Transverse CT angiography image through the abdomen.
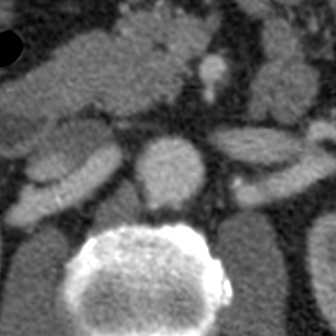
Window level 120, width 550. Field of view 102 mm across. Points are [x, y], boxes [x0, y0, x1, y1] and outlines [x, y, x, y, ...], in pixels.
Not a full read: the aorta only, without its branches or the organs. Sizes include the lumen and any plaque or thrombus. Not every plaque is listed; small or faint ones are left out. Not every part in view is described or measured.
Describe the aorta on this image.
Abdominal aorta: outline [161, 137, 183, 137, 206, 160, 206, 183, 184, 205, 154, 205, 138, 182, 138, 160]
- finding: not aneurysmal, dissected or narrowed
- size: 22 x 21 mm
- lumen: outline [161, 140, 188, 144, 202, 171, 187, 196, 177, 202, 155, 205, 141, 169, 152, 145]